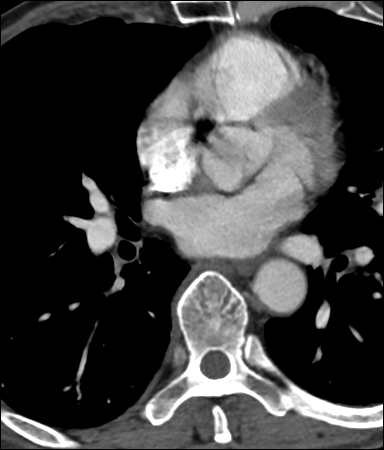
Transverse CT angiogram image through the chest.
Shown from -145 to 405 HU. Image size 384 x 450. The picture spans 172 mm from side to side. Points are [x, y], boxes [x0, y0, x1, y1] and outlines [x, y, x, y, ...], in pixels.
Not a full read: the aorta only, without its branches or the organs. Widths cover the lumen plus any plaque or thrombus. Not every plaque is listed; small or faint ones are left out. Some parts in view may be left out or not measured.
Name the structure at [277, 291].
Contrast-filled lumen of the descending thoracic aorta.
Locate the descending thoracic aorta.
[252, 263, 306, 315].
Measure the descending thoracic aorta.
25 x 23 mm.
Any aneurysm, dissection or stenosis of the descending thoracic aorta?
Single lumen, without aneurysm or stenosis.
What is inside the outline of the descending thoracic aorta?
Contrast-filled lumen: about 230 HU.